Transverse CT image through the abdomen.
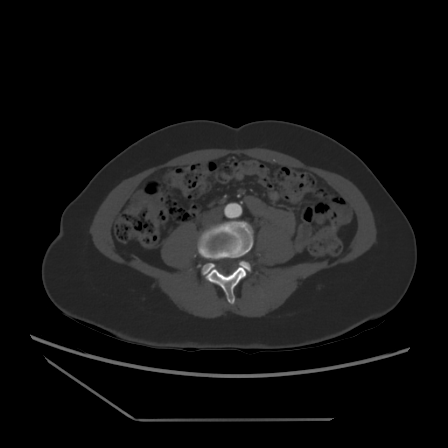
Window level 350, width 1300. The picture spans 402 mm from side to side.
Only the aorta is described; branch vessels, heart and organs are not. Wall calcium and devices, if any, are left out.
Aortic parts shown: abdominal aorta near its bifurcation.
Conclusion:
Arterial phase. The aortic blood measures about 520 HU. No aneurysm or dissection.